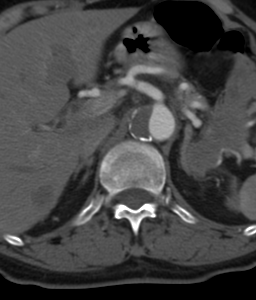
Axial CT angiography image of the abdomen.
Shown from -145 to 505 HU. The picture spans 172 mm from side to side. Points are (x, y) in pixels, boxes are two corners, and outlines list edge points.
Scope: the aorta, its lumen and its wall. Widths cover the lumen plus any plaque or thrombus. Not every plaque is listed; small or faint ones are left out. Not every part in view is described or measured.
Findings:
Abdominal aorta (129, 105)-(174, 141): dissected segment, 32 x 24 mm. True lumen: (160, 122), along the left wall. Non-calcified wall material: outline (146, 106) (152, 107) (148, 119) (149, 132) (146, 135) (140, 134) (137, 137) (133, 130) (129, 128) (131, 125) (130, 121) (139, 109), on the right side. Calcified plaque: (143, 139), along the posterior wall.
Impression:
Dissection of the abdominal aorta. Aortic wall calcification.